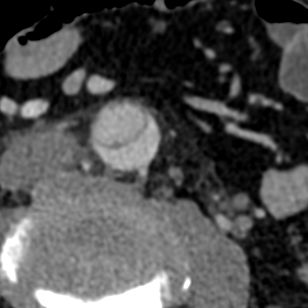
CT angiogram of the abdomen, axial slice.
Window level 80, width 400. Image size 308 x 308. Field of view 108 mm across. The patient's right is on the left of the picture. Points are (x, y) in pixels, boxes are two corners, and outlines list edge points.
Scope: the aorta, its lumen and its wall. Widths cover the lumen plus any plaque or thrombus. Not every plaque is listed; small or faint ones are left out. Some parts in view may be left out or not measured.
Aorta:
Abdominal aorta (94, 105)-(158, 168): dissected, with a true and a false lumen, about 23 mm across. True lumen: (120, 123), on the right anterior side. False lumen: (137, 152), along the left posterior wall, near 150 HU.
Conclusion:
Dissection of the abdominal aorta.